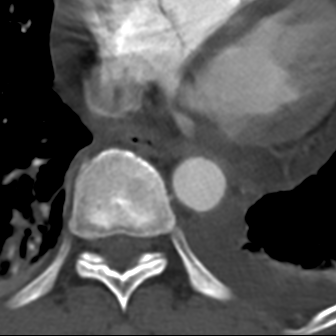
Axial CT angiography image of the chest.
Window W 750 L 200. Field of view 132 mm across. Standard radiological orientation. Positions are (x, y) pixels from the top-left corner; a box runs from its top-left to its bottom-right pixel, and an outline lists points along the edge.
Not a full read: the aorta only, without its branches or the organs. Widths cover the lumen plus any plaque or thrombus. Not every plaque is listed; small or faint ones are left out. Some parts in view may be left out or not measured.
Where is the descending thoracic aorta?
(174, 158)-(224, 209).
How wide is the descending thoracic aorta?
About 20 mm across.
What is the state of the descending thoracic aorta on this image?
Unremarkable.
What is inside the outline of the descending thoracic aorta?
Lumen: about 340 HU.